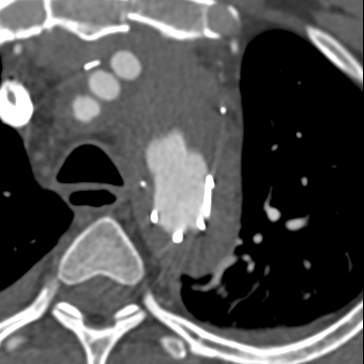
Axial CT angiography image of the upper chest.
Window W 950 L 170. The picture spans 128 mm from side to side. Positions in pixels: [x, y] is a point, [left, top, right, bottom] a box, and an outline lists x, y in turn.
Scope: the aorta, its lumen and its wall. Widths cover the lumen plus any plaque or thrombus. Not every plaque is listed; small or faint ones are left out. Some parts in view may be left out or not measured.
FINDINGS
Aortic arch outline [152, 83, 176, 83, 203, 96, 239, 142, 241, 217, 237, 232, 228, 256, 219, 265, 203, 272, 185, 272, 165, 265, 145, 245, 133, 218, 126, 184, 126, 142, 133, 104]: dissection, about 41 mm wide, cut at a slant. True lumen: outline [173, 129, 182, 133, 186, 146, 207, 165, 193, 192, 193, 199, 199, 201, 191, 217, 194, 229, 173, 223, 169, 231, 164, 230, 160, 217, 164, 203, 152, 199, 154, 178, 145, 149, 154, 138], near 390 HU. Non-calcified wall material: [169, 108], around most of the circumference, about 50 HU. A stent is in place; its struts show as bright spots around the lumen.
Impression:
Dissection of the aortic arch.